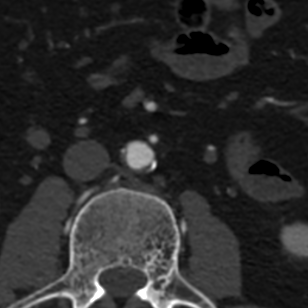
CT angiography of the abdomen, axial slice.
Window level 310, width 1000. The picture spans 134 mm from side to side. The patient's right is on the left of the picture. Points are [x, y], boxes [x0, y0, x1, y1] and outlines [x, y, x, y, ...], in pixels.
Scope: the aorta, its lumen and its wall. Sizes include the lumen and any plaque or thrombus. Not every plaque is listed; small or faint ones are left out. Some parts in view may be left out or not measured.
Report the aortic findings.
Abdominal aorta outline [129, 141, 141, 141, 155, 152, 157, 166, 152, 171, 140, 173, 121, 163, 119, 151]: no aneurysm, dissection or stenosis, about 13 mm wide, cut at a slant. Lumen: [138, 155], near 460 HU.